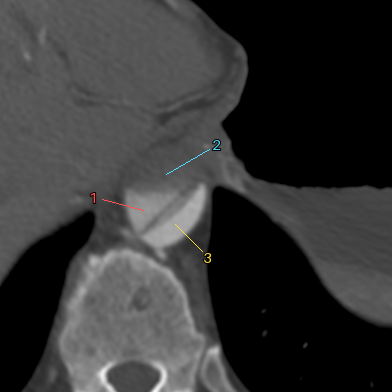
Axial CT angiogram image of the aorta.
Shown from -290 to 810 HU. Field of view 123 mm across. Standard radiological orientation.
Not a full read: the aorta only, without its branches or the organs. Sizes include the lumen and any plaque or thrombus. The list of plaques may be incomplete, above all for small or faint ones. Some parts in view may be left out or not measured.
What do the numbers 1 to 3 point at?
1. False lumen of the aorta.
2. Non-calcified wall material in the aorta.
3. True lumen of the aorta.
Dissection of the aorta.